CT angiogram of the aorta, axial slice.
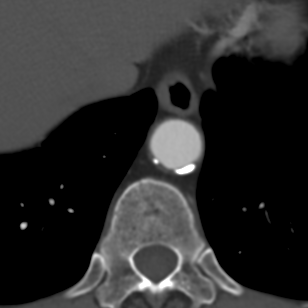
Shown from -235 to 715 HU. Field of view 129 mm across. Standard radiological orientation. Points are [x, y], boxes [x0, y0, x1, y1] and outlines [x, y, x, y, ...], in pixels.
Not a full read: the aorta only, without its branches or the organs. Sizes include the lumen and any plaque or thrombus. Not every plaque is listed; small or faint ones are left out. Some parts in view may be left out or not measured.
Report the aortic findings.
Aorta: [145, 120, 202, 175]
- finding: not aneurysmal, dissected or narrowed
- size: diameter about 23 mm
- lumen: [176, 143]
- non-calcified plaque or thrombus: [148, 153], on the right side; [165, 170], on the right posterior side
- wall calcification: [156, 161], along the right posterior wall; [184, 170], on the left posterior side